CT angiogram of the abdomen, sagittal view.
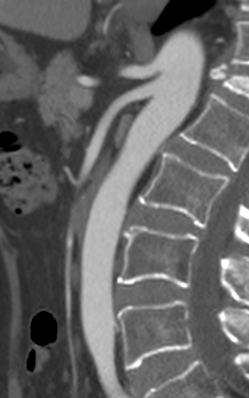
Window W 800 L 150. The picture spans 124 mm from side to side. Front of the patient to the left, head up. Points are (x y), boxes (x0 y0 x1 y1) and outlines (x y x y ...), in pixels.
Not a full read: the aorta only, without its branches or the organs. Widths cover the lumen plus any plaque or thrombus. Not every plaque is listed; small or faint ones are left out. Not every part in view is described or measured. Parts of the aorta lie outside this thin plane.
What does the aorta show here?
Aorta from the diaphragm to the abdominal part outline (177 34 188 34 199 44 202 65 198 85 183 118 158 144 128 191 110 271 112 358 95 358 82 315 82 259 86 230 96 197 119 160 133 124 153 99 153 82 163 72 155 70 156 59): no aneurysm, dissection or stenosis, up to about 21 mm wide on this picture.